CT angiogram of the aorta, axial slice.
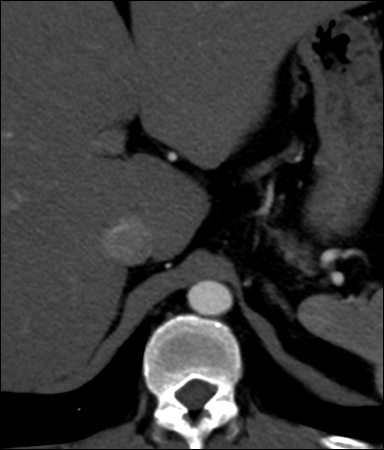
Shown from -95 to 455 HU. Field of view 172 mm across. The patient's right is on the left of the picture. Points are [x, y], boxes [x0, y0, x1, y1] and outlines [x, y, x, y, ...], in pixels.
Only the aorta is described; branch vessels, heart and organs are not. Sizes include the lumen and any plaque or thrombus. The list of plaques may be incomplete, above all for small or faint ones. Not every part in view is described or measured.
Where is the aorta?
[191, 282, 228, 312].
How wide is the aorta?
About 14 mm wide, cut at a slant.
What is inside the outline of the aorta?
Contrast-filled lumen: near 260 HU.
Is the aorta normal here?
Normal.